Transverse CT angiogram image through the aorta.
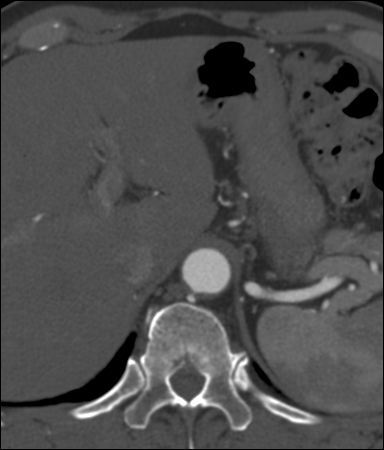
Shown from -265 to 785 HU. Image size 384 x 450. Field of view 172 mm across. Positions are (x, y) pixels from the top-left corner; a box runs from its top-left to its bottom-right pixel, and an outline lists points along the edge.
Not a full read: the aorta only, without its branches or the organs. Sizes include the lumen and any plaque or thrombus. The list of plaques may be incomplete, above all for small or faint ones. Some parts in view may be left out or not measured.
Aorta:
Aorta (182, 248)-(230, 297): no aneurysm, dissection or stenosis, diameter about 22 mm.
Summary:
No aneurysm, dissection or stenosis here.